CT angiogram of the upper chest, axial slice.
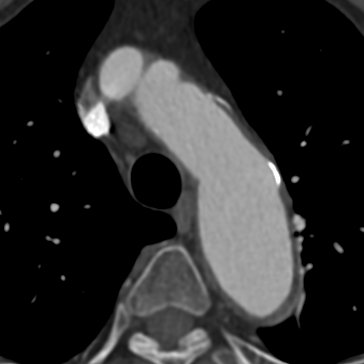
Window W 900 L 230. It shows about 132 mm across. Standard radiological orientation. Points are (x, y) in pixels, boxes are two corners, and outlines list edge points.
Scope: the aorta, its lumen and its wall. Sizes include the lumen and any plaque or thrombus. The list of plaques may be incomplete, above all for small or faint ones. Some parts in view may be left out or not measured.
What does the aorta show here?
Aortic arch outline (115, 49) (138, 49) (158, 60) (169, 60) (184, 78) (224, 100) (240, 131) (256, 149) (273, 158) (288, 201) (301, 286) (297, 308) (282, 320) (245, 320) (209, 280) (200, 262) (195, 183) (178, 170) (134, 109) (121, 99) (108, 98) (100, 88) (98, 70): no aneurysm, dissection or stenosis, seen along its length, about 34 mm in width. Lumen: about 340 HU. Non-calcified wall material: (148, 61); outline (202, 253) (218, 279) (217, 286) (209, 280) (202, 267); outline (295, 264) (299, 266) (299, 275) (295, 278) (301, 297) (297, 306) (279, 321) (254, 323) (245, 320) (224, 299) (227, 294) (250, 313) (262, 317) (267, 315) (289, 292) (291, 280) (295, 277). Calcified plaque: (277, 176).